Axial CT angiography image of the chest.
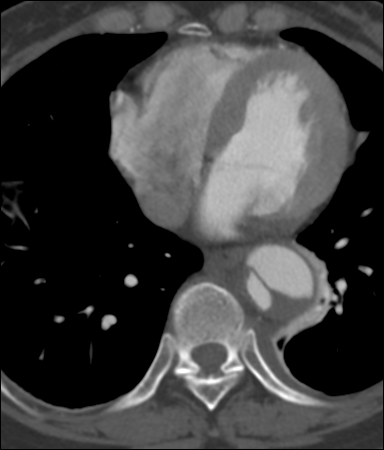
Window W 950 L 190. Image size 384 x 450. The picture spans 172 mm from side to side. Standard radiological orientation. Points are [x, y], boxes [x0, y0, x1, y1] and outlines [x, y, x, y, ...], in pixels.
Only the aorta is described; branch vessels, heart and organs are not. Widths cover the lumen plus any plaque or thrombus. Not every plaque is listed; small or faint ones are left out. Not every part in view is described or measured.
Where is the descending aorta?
[248, 246, 312, 318].
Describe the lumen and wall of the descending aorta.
True lumen: [259, 292], on the right posterior side. False lumen: outline [263, 246, 286, 248, 306, 264, 312, 282, 309, 296, 290, 296, 269, 287, 249, 264, 249, 257], along the anterior wall, near 360 HU. Non-calcified plaque or thrombus: [285, 307], along the posterior wall.
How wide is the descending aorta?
34 x 28 mm.
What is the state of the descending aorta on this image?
Dissection, with two lumens.